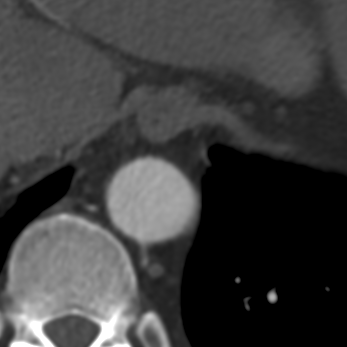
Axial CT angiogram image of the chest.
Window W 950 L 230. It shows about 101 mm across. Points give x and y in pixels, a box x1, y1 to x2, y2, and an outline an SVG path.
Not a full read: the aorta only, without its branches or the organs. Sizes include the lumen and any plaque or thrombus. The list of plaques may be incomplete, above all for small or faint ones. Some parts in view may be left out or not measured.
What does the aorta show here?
[{"segment": "descending thoracic aorta", "location": "x1=108 y1=159 x2=194 y2=241", "finding": "unremarkable", "size": "25 x 24 mm", "contrast-filled lumen": "near 350 HU"}]